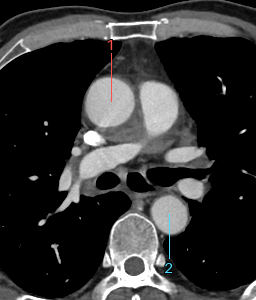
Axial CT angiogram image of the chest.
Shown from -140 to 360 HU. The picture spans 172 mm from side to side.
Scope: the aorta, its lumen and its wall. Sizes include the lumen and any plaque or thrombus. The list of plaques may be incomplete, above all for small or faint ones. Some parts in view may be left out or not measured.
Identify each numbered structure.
1. Contrast-filled lumen of the proximal ascending aorta.
2. Contrast-filled lumen of the descending aorta.
No aneurysm, dissection or stenosis here.